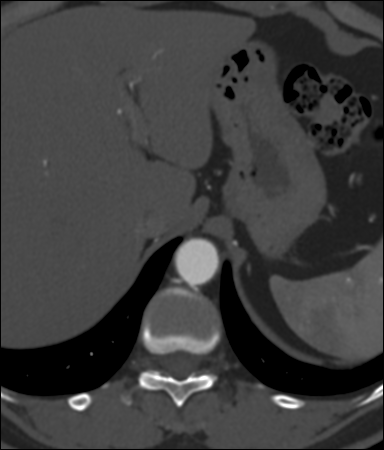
CT angiogram of the aorta, axial slice.
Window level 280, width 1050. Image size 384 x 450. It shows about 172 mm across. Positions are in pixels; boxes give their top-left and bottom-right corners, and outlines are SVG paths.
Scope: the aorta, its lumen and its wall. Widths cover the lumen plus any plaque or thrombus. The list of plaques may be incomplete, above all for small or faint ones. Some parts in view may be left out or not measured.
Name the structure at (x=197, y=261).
Patent lumen of the aorta.
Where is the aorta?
x1=176 y1=239 x2=218 y2=284.
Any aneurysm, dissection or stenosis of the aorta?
Single lumen, without aneurysm or stenosis.
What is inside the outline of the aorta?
Patent lumen: about 470 HU.
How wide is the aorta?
Diameter about 20 mm.